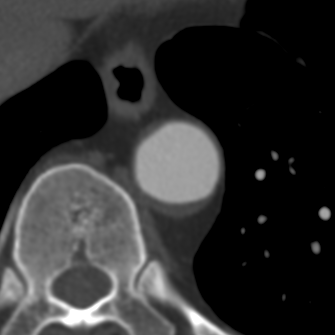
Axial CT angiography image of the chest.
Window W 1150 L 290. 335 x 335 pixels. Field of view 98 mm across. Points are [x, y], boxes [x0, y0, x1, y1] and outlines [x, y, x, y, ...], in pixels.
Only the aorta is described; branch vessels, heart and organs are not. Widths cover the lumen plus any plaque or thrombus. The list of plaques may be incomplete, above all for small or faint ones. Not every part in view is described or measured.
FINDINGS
Descending aorta outline [161, 121, 198, 127, 217, 151, 217, 188, 205, 205, 187, 214, 168, 214, 150, 205, 128, 171, 133, 142, 142, 130]: not aneurysmal, dissected or narrowed, about 27 mm across. Patent lumen: [177, 163]. Non-calcified wall material: [179, 208], along the posterior wall, near 40 HU.
Summary:
No aneurysm, dissection or stenosis here. Atherosclerosis, with non-calcified plaque or thrombus.